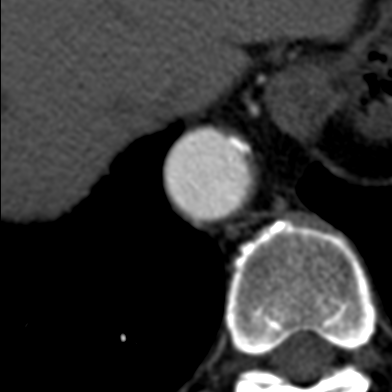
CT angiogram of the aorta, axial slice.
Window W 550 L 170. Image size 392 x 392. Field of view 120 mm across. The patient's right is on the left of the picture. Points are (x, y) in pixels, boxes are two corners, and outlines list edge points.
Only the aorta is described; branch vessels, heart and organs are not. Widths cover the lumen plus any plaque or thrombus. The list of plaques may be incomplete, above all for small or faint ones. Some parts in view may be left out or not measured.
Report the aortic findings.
Aorta (166, 130)-(250, 218): not aneurysmal, dissected or narrowed, about 27 mm across. Lumen: near 280 HU. Wall calcification: (238, 144), along the left anterior wall.